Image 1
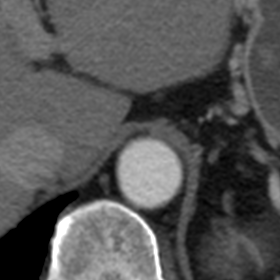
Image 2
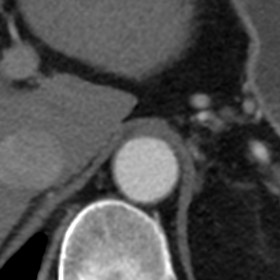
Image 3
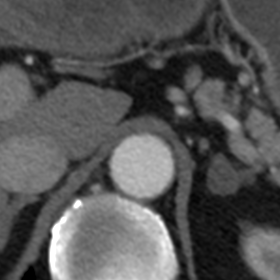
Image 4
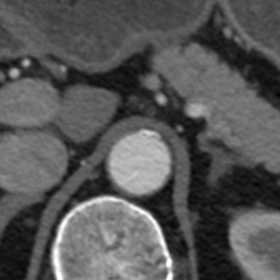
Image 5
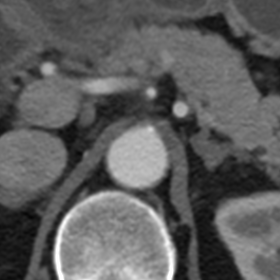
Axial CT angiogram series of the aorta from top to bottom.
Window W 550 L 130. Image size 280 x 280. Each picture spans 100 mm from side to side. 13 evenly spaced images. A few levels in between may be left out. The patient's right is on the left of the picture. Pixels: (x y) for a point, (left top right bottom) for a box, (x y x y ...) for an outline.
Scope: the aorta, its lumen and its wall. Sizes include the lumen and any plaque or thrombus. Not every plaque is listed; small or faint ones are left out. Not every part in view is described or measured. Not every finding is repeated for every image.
Image 2. Aorta (117 140 176 199): no aneurysm, dissection or stenosis, 22 x 21 mm.
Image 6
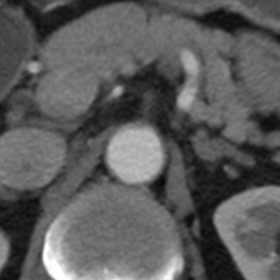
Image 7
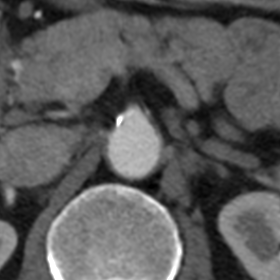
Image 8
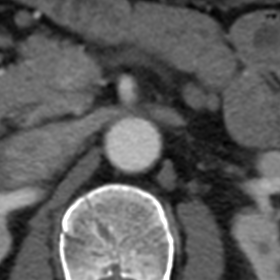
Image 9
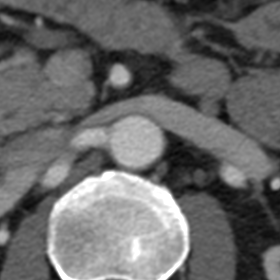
Image 9. Abdominal aorta (107 117 161 165): single lumen, without aneurysm or stenosis, measuring 19 by 18 mm.
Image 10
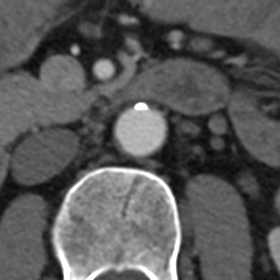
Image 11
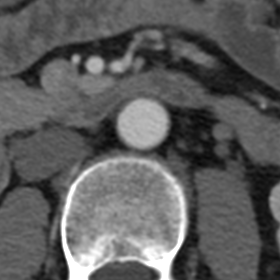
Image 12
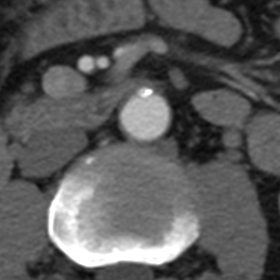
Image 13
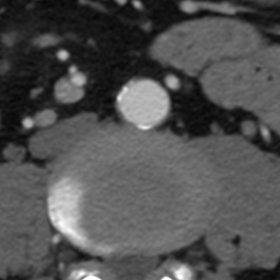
Image 11. Abdominal aorta (118 101 164 147): not aneurysmal, dissected or narrowed, about 17 mm across.
Impression:
No aneurysm, dissection or stenosis on these images. Atherosclerosis, with aortic wall calcification.